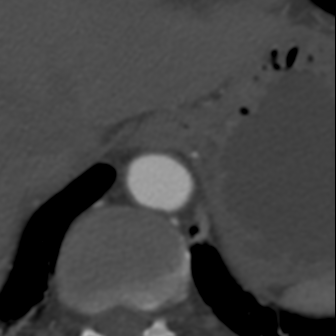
Axial CT angiography image of the aorta.
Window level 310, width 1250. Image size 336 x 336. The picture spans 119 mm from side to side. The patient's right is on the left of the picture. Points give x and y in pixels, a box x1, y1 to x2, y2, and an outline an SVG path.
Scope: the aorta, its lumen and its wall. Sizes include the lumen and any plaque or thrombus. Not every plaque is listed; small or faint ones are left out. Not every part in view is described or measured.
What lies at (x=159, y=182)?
Patent lumen of the aorta.
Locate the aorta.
x1=128 y1=155 x2=191 y2=209.
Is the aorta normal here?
Single lumen, without aneurysm or stenosis.
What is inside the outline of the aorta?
Patent lumen: near 450 HU.
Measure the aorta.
Measuring 24 by 19 mm.